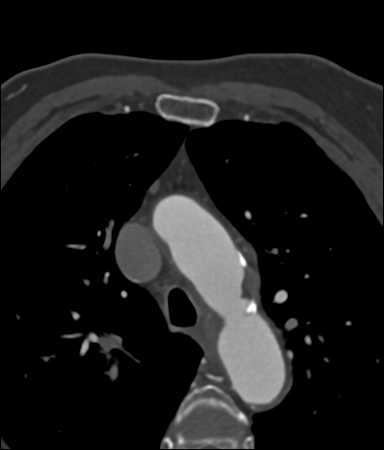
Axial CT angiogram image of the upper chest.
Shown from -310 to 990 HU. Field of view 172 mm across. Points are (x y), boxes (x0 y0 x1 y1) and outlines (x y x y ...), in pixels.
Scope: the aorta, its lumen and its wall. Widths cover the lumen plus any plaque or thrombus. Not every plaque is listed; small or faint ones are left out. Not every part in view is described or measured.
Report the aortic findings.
[{"segment": "aortic arch", "location": "outline (170 195 185 195 200 204 224 227 245 261 242 296 257 303 258 312 269 324 284 360 284 383 276 398 267 404 249 405 231 387 216 350 224 320 177 269 168 246 153 230 155 205)", "finding": "single lumen, without aneurysm or stenosis", "size": "cut lengthwise, about 27 mm wide", "lumen": "near 510 HU", "wall calcification": "(242 261); (253 307)"}]